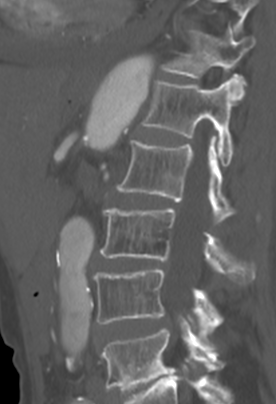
CT angiogram of the abdomen, sagittal view.
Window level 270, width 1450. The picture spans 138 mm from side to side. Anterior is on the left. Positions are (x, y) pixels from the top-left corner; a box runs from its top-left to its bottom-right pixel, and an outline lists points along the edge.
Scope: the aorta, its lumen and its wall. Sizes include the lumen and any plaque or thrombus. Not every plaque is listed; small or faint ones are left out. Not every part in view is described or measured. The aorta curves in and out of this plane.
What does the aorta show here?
Aorta from the diaphragm to the abdominal part outline (135, 55) (149, 55) (154, 62) (148, 95) (144, 103) (126, 132) (108, 149) (83, 147) (79, 138) (86, 130) (91, 99) (98, 84) (118, 62): single lumen, without aneurysm or stenosis, greatest width here about 24 mm. Calcified plaque: (86, 138).
Abdominal aorta (54, 216)-(94, 363): not aneurysmal, dissected or narrowed, up to about 18 mm wide on this picture. Calcified plaque: (57, 256); (68, 362); (87, 289); (91, 304).